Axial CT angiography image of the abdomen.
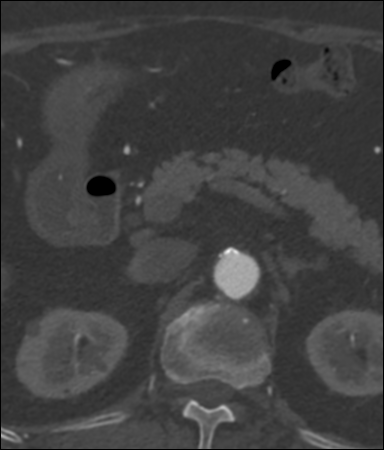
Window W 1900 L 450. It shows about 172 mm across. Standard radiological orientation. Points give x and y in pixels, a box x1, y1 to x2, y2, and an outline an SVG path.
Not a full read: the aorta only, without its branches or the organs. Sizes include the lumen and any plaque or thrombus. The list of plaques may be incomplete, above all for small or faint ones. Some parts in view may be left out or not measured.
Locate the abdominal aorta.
x1=213 y1=248 x2=260 y2=299.
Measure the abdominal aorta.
Diameter about 22 mm.
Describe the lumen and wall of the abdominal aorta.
Patent lumen: near 740 HU. Calcified plaque: (x=235, y=252), on the anterior side.
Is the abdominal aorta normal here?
Single lumen, without aneurysm or stenosis.